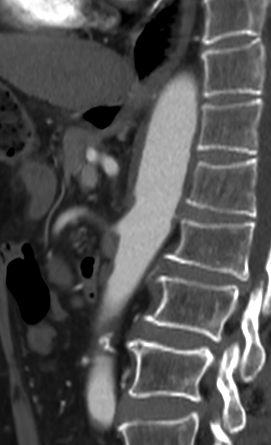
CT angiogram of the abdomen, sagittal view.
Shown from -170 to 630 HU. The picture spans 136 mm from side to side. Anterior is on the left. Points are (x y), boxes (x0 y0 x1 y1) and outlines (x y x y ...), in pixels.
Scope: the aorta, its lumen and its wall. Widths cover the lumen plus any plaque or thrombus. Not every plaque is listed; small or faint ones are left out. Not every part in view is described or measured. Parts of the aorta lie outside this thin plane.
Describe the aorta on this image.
Aorta from the diaphragm to the abdominal part outline (180 75 187 75 195 85 197 111 182 191 169 232 124 304 114 313 113 327 104 329 109 320 101 317 104 296 120 239 116 229 136 199 134 189 153 110 167 84): single lumen, without aneurysm or stenosis, up to about 23 mm wide on this picture. Non-calcified plaque or thrombus: (110 325).
Abdominal aorta outline (97 349 102 349 109 354 106 358 110 361 115 399 115 411 109 423 99 423 94 420 87 399 90 375 99 354): not aneurysmal, dissected or narrowed, greatest width here about 14 mm. Non-calcified plaque or thrombus: (101 352), near 100 HU.